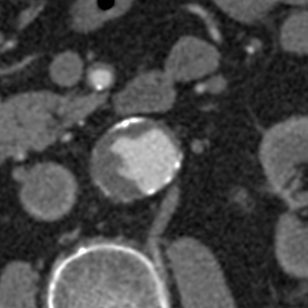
CT angiography of the abdomen, axial slice.
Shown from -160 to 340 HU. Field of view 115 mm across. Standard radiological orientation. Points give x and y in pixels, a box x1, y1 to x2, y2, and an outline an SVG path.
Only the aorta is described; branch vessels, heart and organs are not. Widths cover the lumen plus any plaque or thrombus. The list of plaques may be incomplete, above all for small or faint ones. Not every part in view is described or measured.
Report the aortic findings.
Abdominal aorta: outline M132 119L158 122L178 141L181 160L178 172L157 193L116 198L104 191L95 180L93 155L100 140L114 126Z
- finding: aneurysm
- size: about 29 mm wide, cut at a slant
- patent lumen: (x=149, y=158), on the left side
- non-calcified plaque or thrombus: outline M123 123L127 126H145L147 131L135 139L118 137L110 147L123 159L119 173L134 179L142 190V194L135 198L111 196L100 187L93 175V155L100 140L114 126Z, on the right side
- calcified plaque: (x=151, y=191), along the left posterior wall